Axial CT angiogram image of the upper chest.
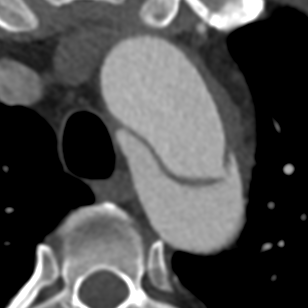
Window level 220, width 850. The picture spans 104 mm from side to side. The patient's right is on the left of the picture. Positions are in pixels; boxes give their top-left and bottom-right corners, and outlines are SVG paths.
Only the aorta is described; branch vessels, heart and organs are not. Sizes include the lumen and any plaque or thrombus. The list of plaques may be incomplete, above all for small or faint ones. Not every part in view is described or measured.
Aorta:
Aortic arch outline M135 37H157L179 49L195 67L219 115L223 147L234 160L240 182L242 210L232 234L222 244L208 250L181 248L158 235L135 189L131 165L119 143L121 123L105 101L101 69L109 53L121 41Z: partly dissected, cut lengthwise, about 34 mm wide. True lumen: (x=155, y=91), about 360 HU. False lumen: outline M137 146L149 150L167 178L189 188L222 182L228 168L232 164L236 166L242 210L236 228L222 244L208 250H188L162 239L135 189L131 165L125 155L126 150Z, about 340 HU.
IMPRESSION
Dissection in part of the aortic arch.